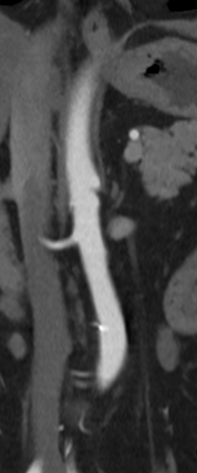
CT angiography of the abdomen, coronal view.
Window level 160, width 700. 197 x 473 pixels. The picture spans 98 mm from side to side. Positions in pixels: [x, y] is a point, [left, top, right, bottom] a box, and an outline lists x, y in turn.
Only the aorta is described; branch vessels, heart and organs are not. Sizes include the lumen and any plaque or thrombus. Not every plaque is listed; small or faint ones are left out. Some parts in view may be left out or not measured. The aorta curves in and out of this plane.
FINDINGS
Aorta from the diaphragm to the abdominal part outline [86, 69, 94, 72, 87, 133, 91, 161, 99, 177, 96, 191, 99, 233, 126, 336, 123, 363, 107, 386, 99, 386, 96, 376, 100, 334, 95, 325, 99, 321, 73, 234, 65, 169, 67, 106, 77, 80, 85, 76]: not aneurysmal, dissected or narrowed, up to about 16 mm wide on this picture.
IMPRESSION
No aneurysm, dissection or stenosis here.